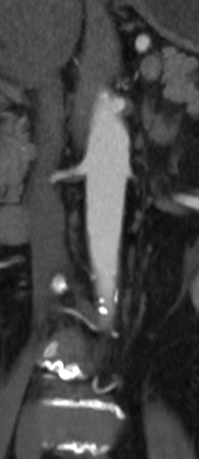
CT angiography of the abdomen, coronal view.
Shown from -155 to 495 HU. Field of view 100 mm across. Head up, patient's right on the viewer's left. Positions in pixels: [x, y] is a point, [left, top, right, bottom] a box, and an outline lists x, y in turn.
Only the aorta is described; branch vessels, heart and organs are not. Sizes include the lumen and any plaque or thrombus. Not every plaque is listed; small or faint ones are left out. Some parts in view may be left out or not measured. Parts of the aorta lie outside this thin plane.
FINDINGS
Aorta from the diaphragm to the abdominal part outline [101, 95, 107, 95, 109, 100, 123, 100, 116, 116, 127, 135, 129, 172, 123, 182, 112, 278, 117, 294, 115, 301, 107, 302, 107, 307, 111, 308, 109, 314, 100, 314, 94, 308, 101, 290, 90, 246, 89, 185, 84, 172, 94, 113]: not aneurysmal, dissected or narrowed, greatest width here about 21 mm. Wall calcification: [101, 300]; [102, 310].
Conclusion:
No aneurysm, dissection or stenosis here. Atherosclerosis, with calcified plaque.